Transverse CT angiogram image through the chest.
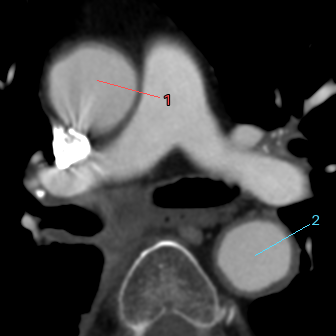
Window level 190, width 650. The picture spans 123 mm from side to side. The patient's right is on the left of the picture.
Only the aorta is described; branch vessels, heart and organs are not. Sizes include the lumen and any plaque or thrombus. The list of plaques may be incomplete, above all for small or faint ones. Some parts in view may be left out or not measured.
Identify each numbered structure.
1. Contrast-filled lumen of the ascending aorta.
2. Contrast-filled lumen of the descending thoracic aorta.
No aneurysm, dissection or stenosis here. Non-calcified plaque or thrombus.